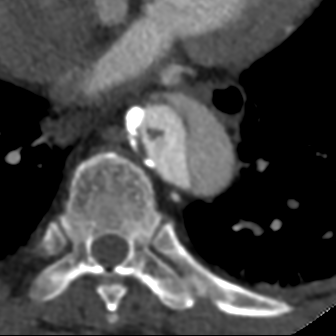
Transverse CT angiography image through the chest.
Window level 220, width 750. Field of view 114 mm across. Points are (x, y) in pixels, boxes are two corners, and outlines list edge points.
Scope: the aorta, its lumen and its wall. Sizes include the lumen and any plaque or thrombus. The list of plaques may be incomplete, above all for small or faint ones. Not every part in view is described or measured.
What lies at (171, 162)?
True lumen of the descending thoracic aorta.
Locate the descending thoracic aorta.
(123, 91)-(231, 193).
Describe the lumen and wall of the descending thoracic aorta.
True lumen: (171, 162), on the posterior side, near 380 HU. False lumen: (208, 156), along the left wall, near 230 HU. Non-calcified plaque or thrombus: outline (150, 91) (165, 93) (168, 103) (148, 108) (133, 103) (136, 97), on the right anterior side, about 100 HU. Calcified plaque: (132, 117), on the right side; (149, 162), along the right posterior wall.
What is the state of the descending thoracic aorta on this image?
Dissection.
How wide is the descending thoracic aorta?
Short axis about 27 mm (oblique cut).